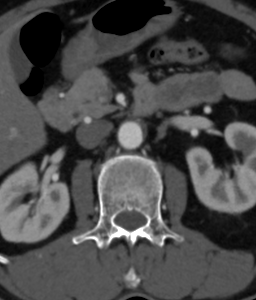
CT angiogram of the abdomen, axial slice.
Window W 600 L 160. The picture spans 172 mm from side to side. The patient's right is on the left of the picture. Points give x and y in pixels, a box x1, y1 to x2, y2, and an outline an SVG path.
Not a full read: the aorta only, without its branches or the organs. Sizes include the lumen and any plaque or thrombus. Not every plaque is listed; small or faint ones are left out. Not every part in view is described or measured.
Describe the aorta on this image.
Abdominal aorta outline M134 118H139L145 124L146 134L136 146L125 147L119 140L120 126L125 120Z: not aneurysmal, dissected or narrowed, 21 x 18 mm. Lumen: outline M127 122L135 123L141 132V140L134 147H125L119 140L120 128Z. Non-calcified plaque or thrombus: (x=142, y=126), on the left anterior side.